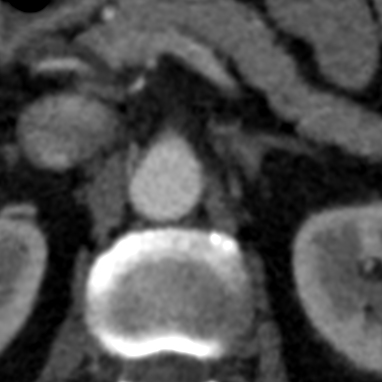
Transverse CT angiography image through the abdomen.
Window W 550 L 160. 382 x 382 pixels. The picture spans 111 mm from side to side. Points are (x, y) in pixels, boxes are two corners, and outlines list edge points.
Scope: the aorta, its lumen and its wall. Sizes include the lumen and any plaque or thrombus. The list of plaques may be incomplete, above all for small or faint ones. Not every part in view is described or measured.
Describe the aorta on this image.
Abdominal aorta (129, 141)-(201, 219): not aneurysmal, dissected or narrowed, 24 x 20 mm.